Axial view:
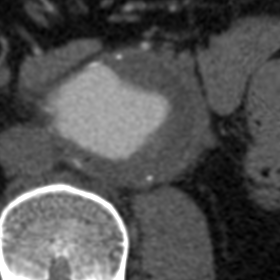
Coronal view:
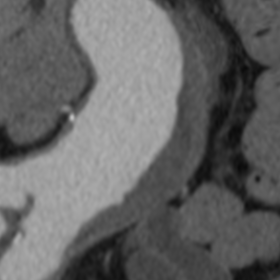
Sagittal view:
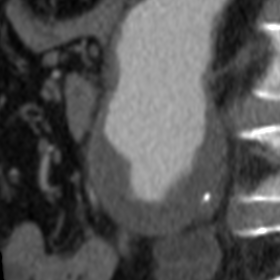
CT angiogram close-ups of the aorta: axial, coronal and sagittal.
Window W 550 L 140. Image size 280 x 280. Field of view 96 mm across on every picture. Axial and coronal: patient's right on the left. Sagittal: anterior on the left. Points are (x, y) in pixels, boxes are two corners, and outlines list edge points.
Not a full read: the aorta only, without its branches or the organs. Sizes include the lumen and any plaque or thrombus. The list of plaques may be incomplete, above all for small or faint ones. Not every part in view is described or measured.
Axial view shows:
Abdominal aorta: (47, 47)-(200, 181)
- finding: aneurysmal dilatation
- size: 51 x 46 mm
- contrast-filled lumen: outline (100, 65) (111, 69) (135, 90) (157, 94) (167, 102) (163, 120) (148, 133) (144, 143) (126, 157) (108, 157) (83, 148) (72, 138) (65, 138) (55, 126) (57, 112) (51, 110) (51, 99) (66, 82) (88, 67), on the right side
- non-calcified wall material: (181, 125), along the left wall, about 40 HU
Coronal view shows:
Abdominal aorta: (0, 0)-(211, 201)
- finding: aneurysmal dilatation
- size: greatest width here about 42 mm
- contrast-filled lumen: (130, 101)
- non-calcified wall material: (168, 169)
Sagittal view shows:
Abdominal aorta: (86, 5)-(228, 209)
- finding: aneurysm
- size: greatest width here about 44 mm
- contrast-filled lumen: (158, 99)
- non-calcified wall material: (112, 84); (116, 183)
- calcified plaque: (206, 197)
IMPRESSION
Aneurysm of the abdominal aorta. Calcified and non-calcified wall material.